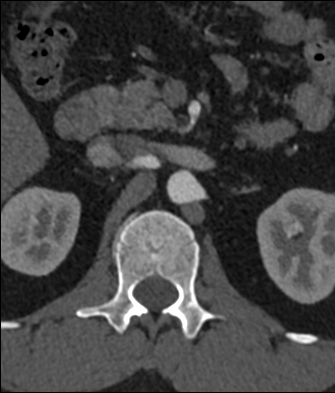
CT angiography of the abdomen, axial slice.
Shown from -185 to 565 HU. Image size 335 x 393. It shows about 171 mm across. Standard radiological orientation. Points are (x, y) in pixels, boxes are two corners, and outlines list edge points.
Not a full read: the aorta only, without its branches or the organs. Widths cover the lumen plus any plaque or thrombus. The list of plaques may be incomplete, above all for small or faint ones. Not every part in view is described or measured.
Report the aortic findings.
Abdominal aorta (168, 172)-(203, 202): unremarkable, measuring 19 by 15 mm.